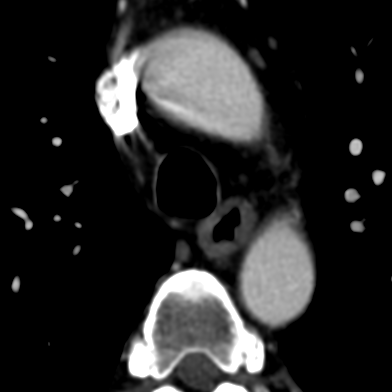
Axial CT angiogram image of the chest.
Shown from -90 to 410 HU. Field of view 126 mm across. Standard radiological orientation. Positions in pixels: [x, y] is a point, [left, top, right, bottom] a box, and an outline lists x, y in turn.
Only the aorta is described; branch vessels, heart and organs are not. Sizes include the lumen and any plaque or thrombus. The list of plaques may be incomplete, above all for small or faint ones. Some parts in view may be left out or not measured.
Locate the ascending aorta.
[137, 31, 260, 140].
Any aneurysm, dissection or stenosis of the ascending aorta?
Not aneurysmal, dissected or narrowed.
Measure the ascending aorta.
Short axis about 28 mm (oblique cut).
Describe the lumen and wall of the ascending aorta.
Lumen: about 250 HU.
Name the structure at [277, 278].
Lumen of the descending thoracic aorta.
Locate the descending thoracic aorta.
[241, 224, 312, 323].
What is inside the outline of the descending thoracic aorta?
Lumen: near 240 HU.
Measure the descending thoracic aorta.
Short axis about 23 mm (oblique cut).
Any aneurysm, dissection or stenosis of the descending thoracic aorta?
Single lumen, without aneurysm or stenosis.